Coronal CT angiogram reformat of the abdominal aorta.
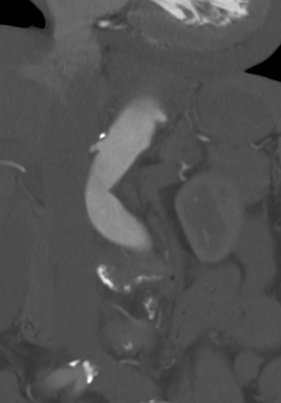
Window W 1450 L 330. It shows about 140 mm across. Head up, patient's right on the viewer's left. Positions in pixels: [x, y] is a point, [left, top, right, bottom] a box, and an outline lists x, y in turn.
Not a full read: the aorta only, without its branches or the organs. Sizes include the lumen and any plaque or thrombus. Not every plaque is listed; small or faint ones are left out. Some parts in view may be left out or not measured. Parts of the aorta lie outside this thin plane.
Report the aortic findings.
Abdominal aorta outline [138, 96, 152, 96, 164, 111, 166, 120, 153, 131, 150, 144, 139, 153, 110, 191, 147, 232, 150, 243, 147, 249, 124, 247, 99, 234, 89, 221, 84, 201, 89, 169, 96, 154, 89, 149, 97, 142, 99, 135, 108, 130, 122, 108]: not aneurysmal, dissected or narrowed, greatest width here about 21 mm. Calcified plaque: [102, 135].